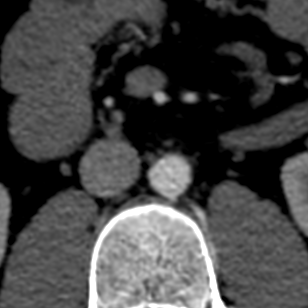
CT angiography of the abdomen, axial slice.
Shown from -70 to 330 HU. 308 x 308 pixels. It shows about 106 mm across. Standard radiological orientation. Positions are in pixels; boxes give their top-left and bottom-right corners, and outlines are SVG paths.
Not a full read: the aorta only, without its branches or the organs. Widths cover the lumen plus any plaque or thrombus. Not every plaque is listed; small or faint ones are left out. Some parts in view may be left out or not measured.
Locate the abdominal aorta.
x1=151 y1=156 x2=189 y2=196.
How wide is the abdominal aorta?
14 x 13 mm.
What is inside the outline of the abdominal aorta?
Lumen: about 200 HU.
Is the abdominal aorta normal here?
Normal.